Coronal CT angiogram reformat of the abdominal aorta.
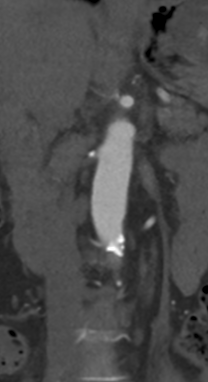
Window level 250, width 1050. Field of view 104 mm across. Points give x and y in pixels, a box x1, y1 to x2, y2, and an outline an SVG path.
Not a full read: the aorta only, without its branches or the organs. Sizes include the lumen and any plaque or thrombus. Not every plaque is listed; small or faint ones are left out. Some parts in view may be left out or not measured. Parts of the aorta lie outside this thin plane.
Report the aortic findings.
[{"segment": "abdominal aorta", "location": "outline M116 121H126L134 128L131 139V168L124 205L125 219L123 222L125 226L121 227L125 237L122 256L106 252L92 214L93 182L99 161L90 158V154L96 152L104 144L111 124Z", "finding": "no aneurysm, dissection or stenosis", "size": "only partly in this plane", "calcified plaque": "(x=112, y=248)"}]